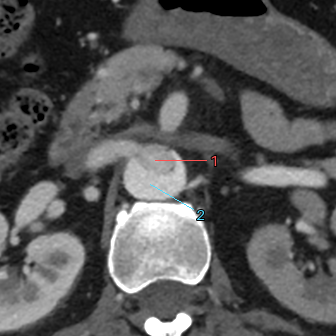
CT angiogram of the abdomen, axial slice.
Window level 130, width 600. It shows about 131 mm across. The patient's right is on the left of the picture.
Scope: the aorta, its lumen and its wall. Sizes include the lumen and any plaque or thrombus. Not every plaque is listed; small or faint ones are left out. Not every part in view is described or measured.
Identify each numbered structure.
1. True lumen of the abdominal aorta.
2. False lumen of the abdominal aorta.
Dissection of the abdominal aorta.